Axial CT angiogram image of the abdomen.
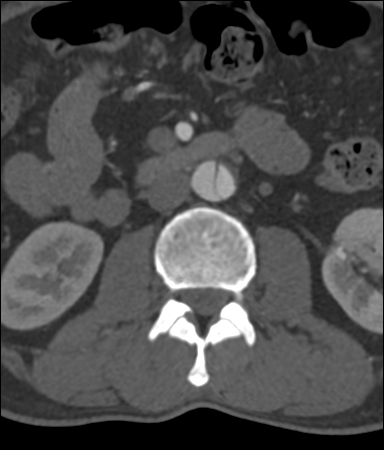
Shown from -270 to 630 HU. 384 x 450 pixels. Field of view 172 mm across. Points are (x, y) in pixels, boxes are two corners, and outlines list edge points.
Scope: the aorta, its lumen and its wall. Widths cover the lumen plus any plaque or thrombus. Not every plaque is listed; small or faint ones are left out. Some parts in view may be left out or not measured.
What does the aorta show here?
Abdominal aorta: outline (206, 162) (221, 165) (231, 175) (233, 191) (227, 197) (210, 200) (203, 197) (192, 185) (195, 171)
- finding: dissection
- size: 19 x 16 mm
- true lumen: outline (219, 166) (224, 167) (233, 180) (233, 191) (227, 197) (218, 197) (213, 189), on the left side
- false lumen: (203, 180), along the right wall, near 280 HU